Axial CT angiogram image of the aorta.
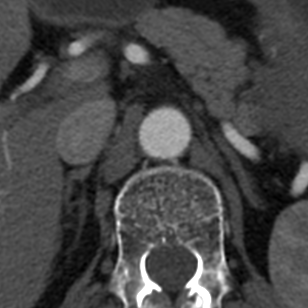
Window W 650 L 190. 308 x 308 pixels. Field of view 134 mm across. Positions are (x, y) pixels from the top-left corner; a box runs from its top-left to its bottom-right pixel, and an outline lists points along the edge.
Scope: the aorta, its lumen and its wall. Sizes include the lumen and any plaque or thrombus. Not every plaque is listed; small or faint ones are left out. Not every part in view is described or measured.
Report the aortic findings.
Aorta: (139, 109)-(188, 156)
- finding: single lumen, without aneurysm or stenosis
- size: about 21 mm across